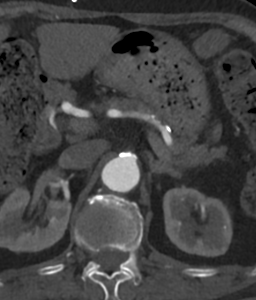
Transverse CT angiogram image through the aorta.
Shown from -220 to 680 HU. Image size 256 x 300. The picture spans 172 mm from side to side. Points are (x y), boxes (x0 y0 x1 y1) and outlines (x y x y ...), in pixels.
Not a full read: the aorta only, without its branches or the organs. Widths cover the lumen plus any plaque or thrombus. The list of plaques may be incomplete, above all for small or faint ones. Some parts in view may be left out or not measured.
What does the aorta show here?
Aorta outline (123 153 131 153 137 158 136 165 139 177 137 183 129 190 117 191 109 188 103 182 102 171 109 161): mild dilatation, 28 x 24 mm. Patent lumen: near 440 HU. Wall calcification: (122 154), along the left anterior wall.